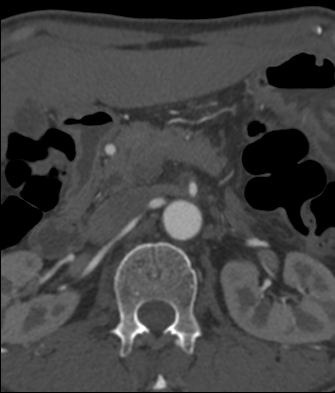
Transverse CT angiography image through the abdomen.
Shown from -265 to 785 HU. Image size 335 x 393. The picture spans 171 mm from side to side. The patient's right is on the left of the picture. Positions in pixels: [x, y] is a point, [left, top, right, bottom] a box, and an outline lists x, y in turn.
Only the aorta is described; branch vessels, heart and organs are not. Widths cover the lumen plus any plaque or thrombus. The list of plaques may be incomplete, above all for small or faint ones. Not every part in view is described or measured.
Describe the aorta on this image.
Abdominal aorta: [165, 202, 199, 237]
- finding: no aneurysm, dissection or stenosis
- size: measuring 19 by 18 mm
- contrast-filled lumen: about 410 HU